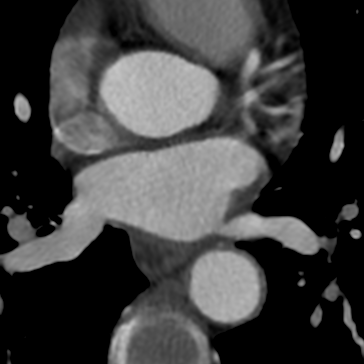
CT angiogram of the chest, axial slice.
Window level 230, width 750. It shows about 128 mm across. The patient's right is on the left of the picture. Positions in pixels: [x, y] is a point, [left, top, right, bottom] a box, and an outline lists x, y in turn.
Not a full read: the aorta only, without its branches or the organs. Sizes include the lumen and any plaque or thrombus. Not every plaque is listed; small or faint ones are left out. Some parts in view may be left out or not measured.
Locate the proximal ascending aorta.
[99, 51, 218, 138].
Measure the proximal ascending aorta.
Short axis about 30 mm (oblique cut).
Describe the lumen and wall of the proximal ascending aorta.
Patent lumen: near 370 HU.
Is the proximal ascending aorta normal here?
Single lumen, without dissection or stenosis; this cut does not show the true width.
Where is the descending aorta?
[188, 249, 262, 323].
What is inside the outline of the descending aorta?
Patent lumen: about 350 HU.
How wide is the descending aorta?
Diameter about 26 mm.
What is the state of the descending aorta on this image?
Not aneurysmal, dissected or narrowed.